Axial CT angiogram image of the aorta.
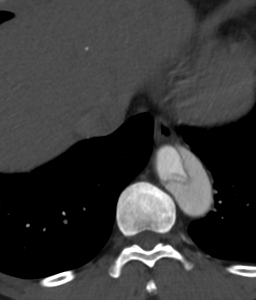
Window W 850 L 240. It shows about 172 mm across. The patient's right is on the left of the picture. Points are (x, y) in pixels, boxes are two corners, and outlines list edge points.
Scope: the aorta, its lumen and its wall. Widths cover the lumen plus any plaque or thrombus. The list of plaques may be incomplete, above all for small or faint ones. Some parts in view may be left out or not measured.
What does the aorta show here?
[{"segment": "aorta", "location": "(157, 146)-(210, 214)", "finding": "dissection, with two lumens", "size": "seen along its length, about 27 mm in width", "true lumen": "outline (164, 146) (173, 147) (183, 160) (181, 163) (184, 172) (181, 177) (181, 184) (174, 183) (168, 179) (162, 180) (159, 176) (157, 170) (157, 153), near 420 HU", "false lumen": "(185, 178); outline (182, 149) (199, 162) (210, 186) (209, 205) (200, 214) (189, 214) (185, 212) (179, 205) (174, 193) (166, 187) (171, 182) (181, 185) (188, 184) (190, 181) (191, 178) (185, 166) (186, 158) (184, 158) (181, 153)"}]